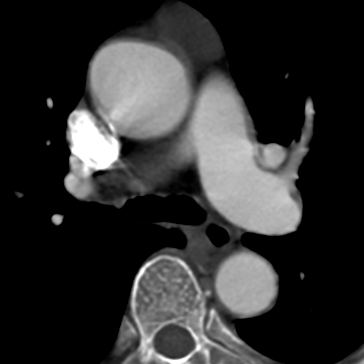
Transverse CT angiography image through the chest.
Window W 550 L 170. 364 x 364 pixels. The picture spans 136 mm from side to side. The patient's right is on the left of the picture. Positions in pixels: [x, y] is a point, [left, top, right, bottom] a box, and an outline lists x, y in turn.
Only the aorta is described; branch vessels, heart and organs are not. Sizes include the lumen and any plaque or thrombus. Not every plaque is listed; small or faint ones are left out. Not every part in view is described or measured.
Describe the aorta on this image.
Ascending aorta [91, 39, 189, 133]: borderline calibre; not dissected or narrowed, diameter about 36 mm.
Descending aorta [213, 250, 278, 316]: no aneurysm, dissection or stenosis, measuring 25 by 24 mm. Contrast-filled lumen: outline [238, 254, 251, 254, 264, 261, 273, 276, 273, 294, 268, 304, 255, 312, 233, 310, 222, 301, 217, 291, 217, 277, 222, 265].